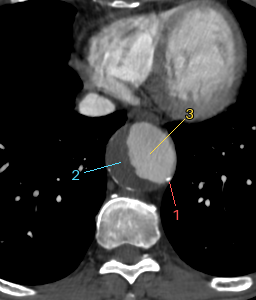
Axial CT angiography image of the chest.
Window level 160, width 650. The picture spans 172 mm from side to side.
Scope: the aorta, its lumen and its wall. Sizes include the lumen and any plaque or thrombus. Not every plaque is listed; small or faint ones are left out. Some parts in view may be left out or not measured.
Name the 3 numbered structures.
1. Wall calcification in the descending aorta.
2. Non-calcified wall material in the descending aorta.
3. Patent lumen of the descending aorta.
Aneurysm of the descending aorta. Calcified and non-calcified wall material.